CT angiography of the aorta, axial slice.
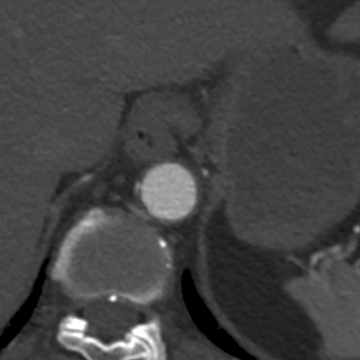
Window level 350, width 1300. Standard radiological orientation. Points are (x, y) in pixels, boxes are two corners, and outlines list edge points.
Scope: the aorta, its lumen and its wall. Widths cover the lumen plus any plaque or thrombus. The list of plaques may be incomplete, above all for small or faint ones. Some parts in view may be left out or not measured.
Findings:
Aorta (141, 163)-(195, 217): not aneurysmal, dissected or narrowed. Patent lumen: near 510 HU.
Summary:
No aneurysm, dissection or stenosis here.